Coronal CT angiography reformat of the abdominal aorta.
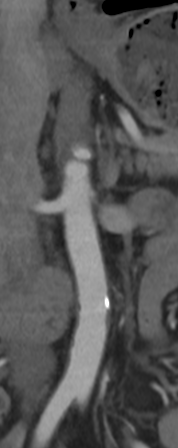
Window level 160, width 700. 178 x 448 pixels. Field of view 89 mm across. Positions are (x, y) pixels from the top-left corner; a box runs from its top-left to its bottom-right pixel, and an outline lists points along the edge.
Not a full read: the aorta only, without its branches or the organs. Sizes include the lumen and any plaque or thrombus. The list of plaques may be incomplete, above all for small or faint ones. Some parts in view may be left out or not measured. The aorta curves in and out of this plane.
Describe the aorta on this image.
Abdominal aorta outline (68, 166) (83, 171) (89, 186) (88, 208) (104, 272) (105, 293) (110, 294) (110, 320) (105, 322) (110, 325) (105, 327) (101, 353) (89, 388) (62, 383) (77, 335) (74, 317) (81, 315) (75, 302) (79, 298) (79, 286) (67, 240) (66, 212) (61, 201) (67, 185): single lumen, without aneurysm or stenosis, greatest width here about 15 mm. Non-calcified plaque or thrombus: (76, 323).